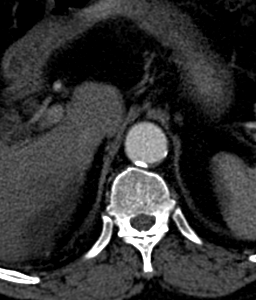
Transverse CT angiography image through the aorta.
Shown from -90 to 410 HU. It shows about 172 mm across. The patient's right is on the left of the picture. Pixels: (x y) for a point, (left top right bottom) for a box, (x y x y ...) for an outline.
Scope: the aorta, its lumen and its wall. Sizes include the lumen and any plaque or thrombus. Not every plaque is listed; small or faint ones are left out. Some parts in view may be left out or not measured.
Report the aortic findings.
Aorta: (126 123 166 167)
- finding: mildly dilated
- size: about 29 mm across
- lumen: about 230 HU
- calcified plaque: (139 163), along the posterior wall; (165 153), along the left posterior wall